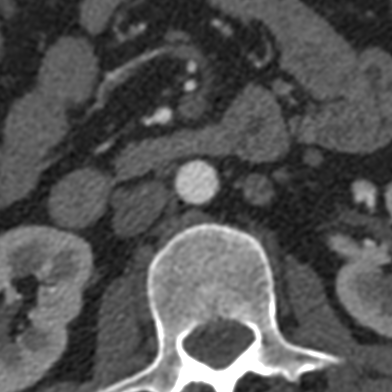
Transverse CT angiogram image through the abdomen.
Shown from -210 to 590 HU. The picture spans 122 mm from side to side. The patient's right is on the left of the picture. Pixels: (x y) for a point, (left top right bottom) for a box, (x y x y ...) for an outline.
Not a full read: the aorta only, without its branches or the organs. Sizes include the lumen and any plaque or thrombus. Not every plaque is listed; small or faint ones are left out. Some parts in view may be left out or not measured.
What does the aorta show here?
Abdominal aorta (178 163 215 201): normal, 13 x 12 mm.